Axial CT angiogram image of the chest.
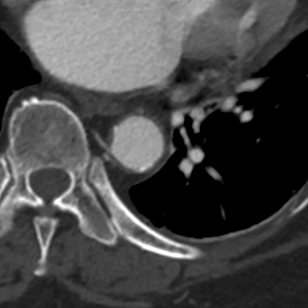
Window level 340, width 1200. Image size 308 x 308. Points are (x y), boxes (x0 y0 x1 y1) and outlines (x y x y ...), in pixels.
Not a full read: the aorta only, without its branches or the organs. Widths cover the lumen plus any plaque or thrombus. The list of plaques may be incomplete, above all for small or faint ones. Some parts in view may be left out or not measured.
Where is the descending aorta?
(113 117 165 171).
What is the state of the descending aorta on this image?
Not aneurysmal, dissected or narrowed.
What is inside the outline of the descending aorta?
Contrast-filled lumen: near 490 HU. Wall calcification: (142 168), along the posterior wall.